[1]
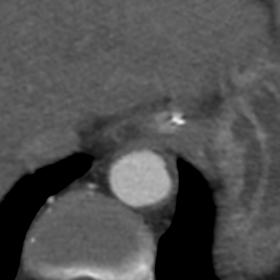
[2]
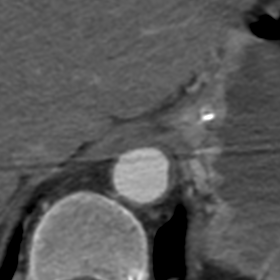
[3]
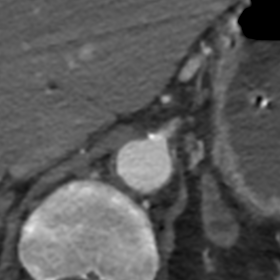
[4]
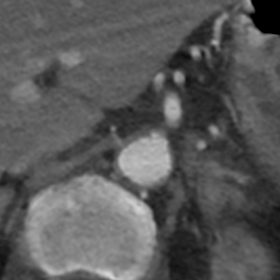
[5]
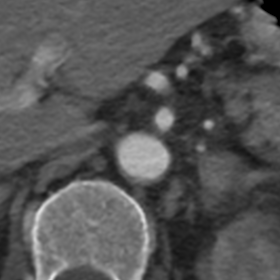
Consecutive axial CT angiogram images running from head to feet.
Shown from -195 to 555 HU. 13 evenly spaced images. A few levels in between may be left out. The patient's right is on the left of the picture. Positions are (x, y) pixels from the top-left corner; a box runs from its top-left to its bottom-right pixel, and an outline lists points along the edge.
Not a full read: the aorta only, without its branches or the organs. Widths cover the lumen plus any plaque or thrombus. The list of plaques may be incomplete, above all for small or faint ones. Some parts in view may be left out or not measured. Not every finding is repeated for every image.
Image 1. Aorta (112, 154)-(167, 203): not aneurysmal, dissected or narrowed.
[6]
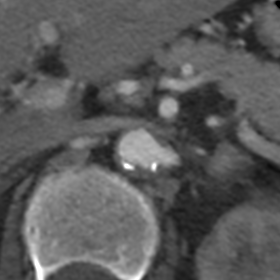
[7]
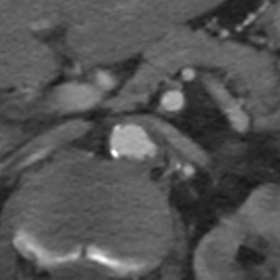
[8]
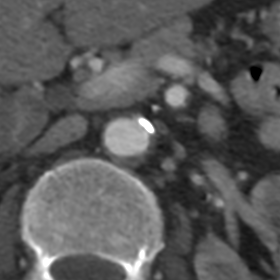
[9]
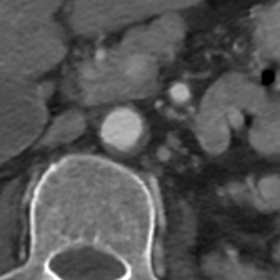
Image 9. Abdominal aorta (101, 110)-(140, 146): single lumen, without aneurysm or stenosis.
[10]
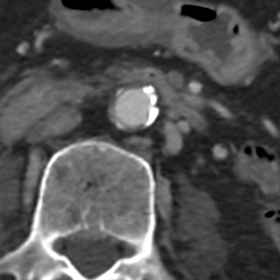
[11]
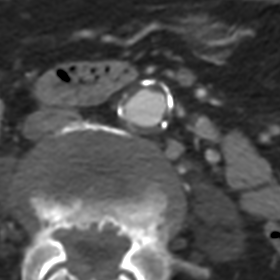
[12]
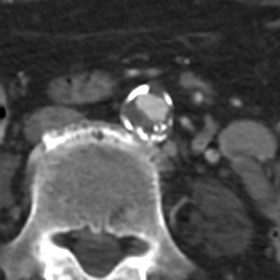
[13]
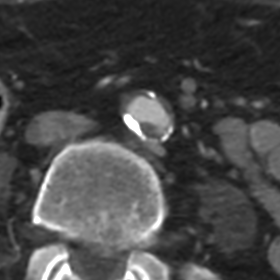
Image 10. Abdominal aorta (112, 80)-(161, 130): thickened wall, lumen only mildly narrowed. Wall calcification: (153, 113), on the left side.
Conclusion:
Stenosis of the abdominal aorta, seen from images 12 to 13. Wall thickening (plaque or thrombus) of the abdominal aorta, seen from images 10 to 11. Calcified plaque.